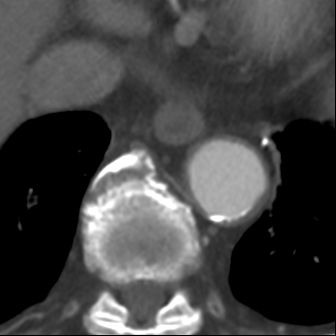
Axial CT angiogram image of the aorta.
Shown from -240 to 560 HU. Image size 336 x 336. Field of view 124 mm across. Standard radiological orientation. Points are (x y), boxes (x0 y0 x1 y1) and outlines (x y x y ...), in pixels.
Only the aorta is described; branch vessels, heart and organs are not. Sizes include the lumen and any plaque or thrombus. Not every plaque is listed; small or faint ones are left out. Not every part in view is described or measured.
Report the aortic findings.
Aorta (190 143 264 221): no aneurysm, dissection or stenosis, 30 x 27 mm. Wall calcification: (217 218), on the posterior side.